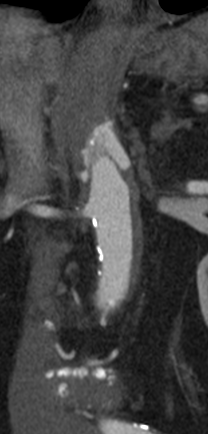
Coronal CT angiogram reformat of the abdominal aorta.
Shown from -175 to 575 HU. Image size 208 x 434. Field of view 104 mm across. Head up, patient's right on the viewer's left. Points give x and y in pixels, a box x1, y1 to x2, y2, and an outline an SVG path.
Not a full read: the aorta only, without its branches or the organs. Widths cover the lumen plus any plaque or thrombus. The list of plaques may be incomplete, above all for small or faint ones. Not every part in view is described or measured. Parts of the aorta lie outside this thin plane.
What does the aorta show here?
Aorta from the diaphragm to the abdominal part outline M96 33L118 35L103 104L110 136L132 171L143 226L139 276L111 316L96 312L98 296L92 292L102 264L95 230L76 210L82 189L70 148L73 108L67 92L74 56Z: dissection, with two lumens, greatest width here about 28 mm. True lumen: (x=110, y=207). False lumen: (x=89, y=87); (x=96, y=290). Calcified plaque: (x=94, y=222); (x=101, y=257).